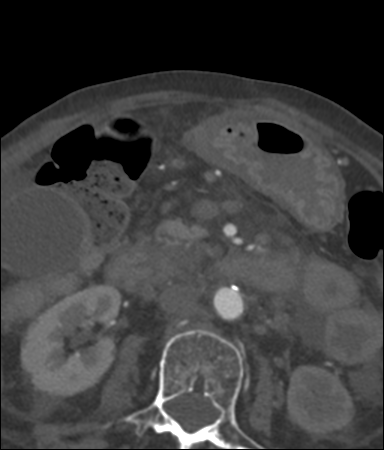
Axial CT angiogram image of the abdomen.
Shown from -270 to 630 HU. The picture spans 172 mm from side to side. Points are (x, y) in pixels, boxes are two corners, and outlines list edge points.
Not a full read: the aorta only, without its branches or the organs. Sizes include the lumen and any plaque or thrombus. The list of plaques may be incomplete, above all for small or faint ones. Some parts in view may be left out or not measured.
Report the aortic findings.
Abdominal aorta (215, 285)-(242, 317): no aneurysm, dissection or stenosis, measuring 15 by 12 mm. Wall calcification: (234, 287), along the anterior wall.